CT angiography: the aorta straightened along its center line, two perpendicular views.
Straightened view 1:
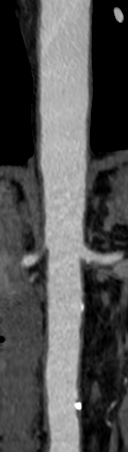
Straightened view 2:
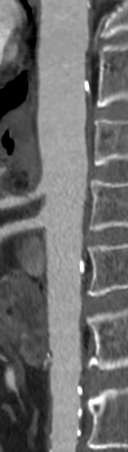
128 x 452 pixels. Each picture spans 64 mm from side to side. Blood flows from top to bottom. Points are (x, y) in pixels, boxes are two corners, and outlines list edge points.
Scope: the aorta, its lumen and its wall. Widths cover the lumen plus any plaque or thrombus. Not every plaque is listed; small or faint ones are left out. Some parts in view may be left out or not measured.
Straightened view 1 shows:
Aorta from the descending thoracic part to the abdominal part outline (42, 0) (88, 0) (89, 3) (88, 150) (85, 153) (81, 220) (84, 248) (78, 261) (80, 295) (84, 304) (78, 327) (81, 339) (78, 451) (50, 451) (47, 388) (50, 252) (45, 241) (46, 200) (40, 162): single lumen, without aneurysm or stenosis, up to about 24 mm wide on this picture. Wall calcification: (78, 405); (81, 307).
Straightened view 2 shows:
Aorta from the descending thoracic part to the abdominal part outline (41, 0) (91, 2) (86, 25) (91, 45) (87, 116) (91, 154) (82, 201) (79, 254) (84, 269) (77, 323) (82, 364) (78, 427) (82, 434) (76, 437) (74, 451) (49, 451) (53, 427) (46, 418) (50, 366) (45, 354) (51, 333) (43, 220) (46, 196) (38, 133): not aneurysmal, dissected or narrowed, up to about 26 mm wide on this picture. Non-calcified plaque or thrombus: (49, 417); (88, 141). Wall calcification: (79, 412); (81, 265); (86, 85).
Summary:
No aneurysm, dissection or stenosis here. Atherosclerosis, with calcified and non-calcified wall material.